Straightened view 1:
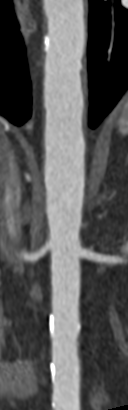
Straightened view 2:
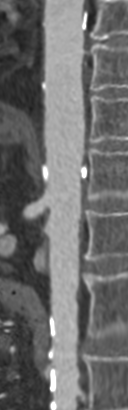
CT angiography: the aorta straightened along its center line, two perpendicular views.
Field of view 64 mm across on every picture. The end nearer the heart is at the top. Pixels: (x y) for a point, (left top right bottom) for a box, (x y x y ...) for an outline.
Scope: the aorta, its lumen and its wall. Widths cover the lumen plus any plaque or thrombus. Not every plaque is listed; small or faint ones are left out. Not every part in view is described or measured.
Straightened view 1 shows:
Aorta from the descending thoracic part to the abdominal part (39 0 87 409): no aneurysm, dissection or stenosis, up to about 22 mm wide on this picture. Non-calcified wall material: (45 27); (83 79). Calcified plaque: (47 41); (51 324); (52 367); (54 404).
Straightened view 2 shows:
Aorta from the descending thoracic part to the abdominal part (41 0 88 409): no aneurysm, dissection or stenosis, greatest width here about 22 mm. Calcified plaque: (45 173); (52 324); (53 380).
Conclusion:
No aneurysm, dissection or stenosis here. Atherosclerosis, with calcified plaque and non-calcified plaque or thrombus.